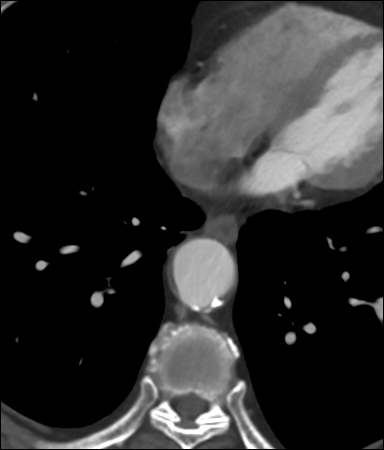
Transverse CT angiography image through the chest.
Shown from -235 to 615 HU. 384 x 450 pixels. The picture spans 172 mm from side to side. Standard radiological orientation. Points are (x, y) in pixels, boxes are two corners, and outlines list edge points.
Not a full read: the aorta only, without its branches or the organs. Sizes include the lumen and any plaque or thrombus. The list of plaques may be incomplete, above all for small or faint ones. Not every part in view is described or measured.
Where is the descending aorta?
Outline (194, 240) (217, 242) (231, 258) (234, 290) (224, 305) (216, 308) (195, 308) (186, 303) (171, 287) (168, 276) (170, 256) (179, 246).
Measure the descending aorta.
Diameter about 31 mm.
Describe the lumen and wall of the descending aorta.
Patent lumen: about 350 HU. Non-calcified wall material: outline (231, 284) (234, 284) (233, 294) (224, 302) (222, 296), on the left posterior side, near 30 HU. Calcified plaque: (195, 306), on the posterior side; (215, 303), along the left posterior wall.
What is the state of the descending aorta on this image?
Wider than usual; no dissection or stenosis.